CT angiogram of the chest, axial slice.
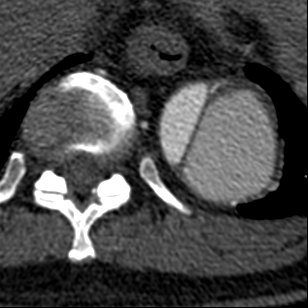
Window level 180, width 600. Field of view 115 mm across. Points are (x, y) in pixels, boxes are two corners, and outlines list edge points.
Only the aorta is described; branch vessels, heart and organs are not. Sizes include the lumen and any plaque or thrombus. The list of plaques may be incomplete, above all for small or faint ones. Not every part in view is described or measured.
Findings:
Descending thoracic aorta (158, 76)-(282, 207): aneurysm with dissection, 52 x 45 mm. True lumen: outline (195, 83) (197, 86) (199, 83) (207, 85) (206, 98) (189, 142) (182, 148) (184, 152) (180, 162) (171, 164) (160, 141) (161, 116) (165, 104) (173, 95), on the right anterior side. False lumen: outline (246, 90) (261, 103) (262, 112) (268, 117) (266, 124) (273, 133) (269, 182) (234, 204) (221, 198) (205, 198) (190, 185) (183, 173) (188, 151) (192, 149) (195, 135) (201, 128) (199, 124) (206, 114) (205, 109) (219, 97) (227, 96) (230, 99) (233, 93), near 200 HU. Non-calcified plaque or thrombus: outline (211, 76) (235, 77) (250, 83) (252, 89) (219, 96) (207, 104) (208, 95) (220, 83) (208, 85) (198, 79), on the anterior side; outline (265, 187) (267, 191) (260, 198) (240, 207) (235, 206) (240, 199) (244, 201) (246, 195) (256, 194), on the left posterior side; outline (254, 90) (259, 90) (268, 99) (282, 131) (282, 165) (273, 183) (270, 176) (274, 169) (274, 133) (268, 124) (267, 110) (253, 95), on the left side.
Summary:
Aneurysm with dissection of the descending thoracic aorta.